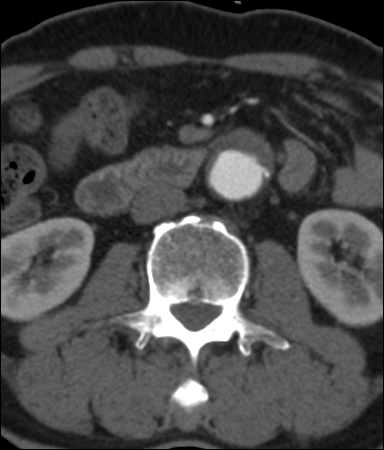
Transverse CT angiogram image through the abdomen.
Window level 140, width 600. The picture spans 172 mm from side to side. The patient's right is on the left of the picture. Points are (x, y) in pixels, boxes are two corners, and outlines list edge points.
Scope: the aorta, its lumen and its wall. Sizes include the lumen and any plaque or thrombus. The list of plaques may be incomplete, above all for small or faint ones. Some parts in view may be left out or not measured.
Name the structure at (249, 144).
Non-calcified plaque or thrombus in the abdominal aorta.
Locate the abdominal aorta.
(209, 132)-(270, 200).
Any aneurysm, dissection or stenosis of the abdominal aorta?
Aneurysm.
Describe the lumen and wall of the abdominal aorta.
Lumen: (235, 175), on the right posterior side. Non-calcified plaque or thrombus: outline (234, 132) (257, 135) (267, 145) (270, 153) (269, 170) (264, 164) (258, 164) (253, 156) (234, 149) (223, 150) (213, 166) (209, 167) (216, 146), along the anterior wall.
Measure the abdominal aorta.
Measuring 32 by 27 mm.